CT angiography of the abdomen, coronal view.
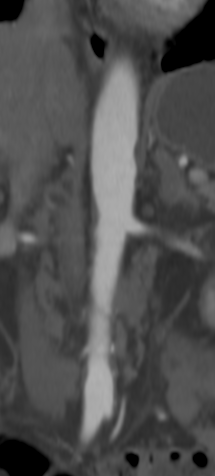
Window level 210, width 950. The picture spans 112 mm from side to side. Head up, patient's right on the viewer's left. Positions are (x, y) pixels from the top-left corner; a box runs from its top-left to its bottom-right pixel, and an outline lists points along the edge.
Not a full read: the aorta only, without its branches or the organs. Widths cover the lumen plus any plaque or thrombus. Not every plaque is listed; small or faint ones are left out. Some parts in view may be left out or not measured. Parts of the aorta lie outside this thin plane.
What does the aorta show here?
Aorta from the diaphragm to the abdominal part: outline (116, 67) (124, 67) (134, 85) (135, 172) (131, 225) (121, 243) (104, 316) (112, 346) (108, 354) (117, 368) (117, 408) (95, 427) (86, 420) (82, 408) (84, 366) (91, 354) (96, 315) (101, 311) (93, 287) (100, 222) (93, 188) (93, 136) (98, 110)
- finding: no aneurysm, dissection or stenosis
- size: greatest width here about 22 mm
- non-calcified wall material: (112, 366); (115, 390); (115, 406)